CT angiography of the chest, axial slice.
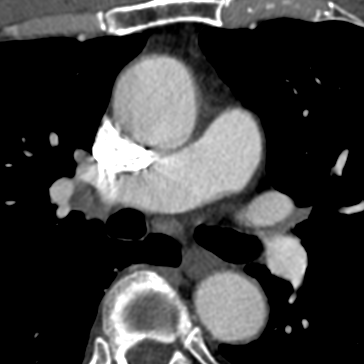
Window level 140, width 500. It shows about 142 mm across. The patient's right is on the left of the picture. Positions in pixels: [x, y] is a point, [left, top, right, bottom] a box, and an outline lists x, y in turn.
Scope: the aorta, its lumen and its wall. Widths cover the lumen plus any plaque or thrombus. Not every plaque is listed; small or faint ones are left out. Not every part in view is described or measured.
Findings:
Ascending aorta [115, 58, 195, 146]: single lumen, without aneurysm or stenosis, diameter about 33 mm.
Descending thoracic aorta [197, 273, 263, 339]: not aneurysmal, dissected or narrowed, 28 x 25 mm.
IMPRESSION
No aneurysm, dissection or stenosis here.